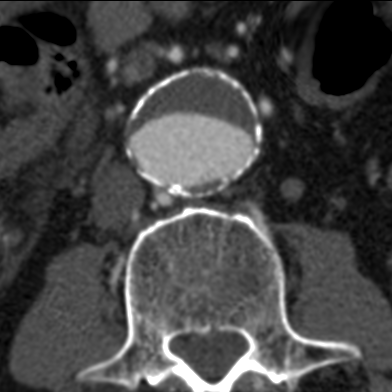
Axial CT angiography image of the abdomen.
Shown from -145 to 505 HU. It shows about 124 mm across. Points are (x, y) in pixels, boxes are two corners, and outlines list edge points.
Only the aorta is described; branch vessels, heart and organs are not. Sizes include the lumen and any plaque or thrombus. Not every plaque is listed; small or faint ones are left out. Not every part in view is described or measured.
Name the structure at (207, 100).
Non-calcified plaque or thrombus in the abdominal aorta.
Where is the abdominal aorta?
Outline (186, 68) (216, 68) (231, 74) (244, 85) (259, 111) (261, 143) (255, 159) (235, 184) (212, 196) (169, 194) (148, 182) (128, 153) (128, 124) (139, 102) (160, 81).
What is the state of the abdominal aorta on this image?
Aneurysmal dilatation.
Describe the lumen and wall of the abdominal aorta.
Contrast-filled lumen: outline (171, 115) (199, 115) (241, 129) (249, 150) (236, 175) (228, 173) (225, 179) (203, 179) (199, 184) (163, 185) (146, 171) (147, 161) (140, 163) (135, 156) (135, 134) (148, 123), on the posterior side, near 270 HU. Non-calcified plaque or thrombus: outline (190, 68) (201, 68) (199, 77) (205, 83) (212, 81) (242, 96) (257, 130) (246, 133) (227, 122) (199, 114) (162, 116) (138, 129) (141, 113) (154, 98) (192, 79), on the anterior side; outline (214, 178) (222, 182) (203, 192) (192, 190) (193, 185), on the posterior side. Calcified plaque: (140, 103), on the right anterior side; (145, 175), on the right posterior side; (177, 187), on the posterior side.
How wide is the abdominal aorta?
Measuring 43 by 40 mm.